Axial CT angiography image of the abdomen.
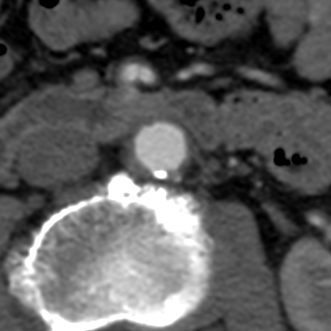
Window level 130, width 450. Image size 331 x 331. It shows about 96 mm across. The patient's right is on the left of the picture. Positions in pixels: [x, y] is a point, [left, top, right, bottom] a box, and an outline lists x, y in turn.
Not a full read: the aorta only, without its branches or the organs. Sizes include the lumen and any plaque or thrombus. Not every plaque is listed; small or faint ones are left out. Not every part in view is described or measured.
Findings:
Abdominal aorta [132, 121, 188, 178]: no aneurysm, dissection or stenosis, about 17 mm across. Lumen: outline [155, 121, 171, 123, 184, 134, 186, 156, 174, 171, 155, 172, 136, 158, 134, 138, 143, 126], about 220 HU. Wall calcification: [161, 174], on the posterior side.
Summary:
No aneurysm, dissection or stenosis here. Atherosclerosis, with aortic wall calcification.